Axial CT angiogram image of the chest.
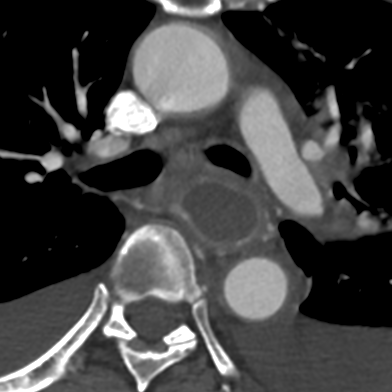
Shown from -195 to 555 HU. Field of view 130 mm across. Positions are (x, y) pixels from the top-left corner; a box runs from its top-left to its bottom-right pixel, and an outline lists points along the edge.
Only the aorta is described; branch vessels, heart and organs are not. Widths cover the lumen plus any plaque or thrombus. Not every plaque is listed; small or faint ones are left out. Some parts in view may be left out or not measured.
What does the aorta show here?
Ascending aorta (135, 23)-(227, 111): single lumen, without aneurysm or stenosis, about 30 mm across. Contrast-filled lumen: near 300 HU.
Descending aorta (224, 258)-(286, 317): not aneurysmal, dissected or narrowed, measuring 21 by 20 mm.